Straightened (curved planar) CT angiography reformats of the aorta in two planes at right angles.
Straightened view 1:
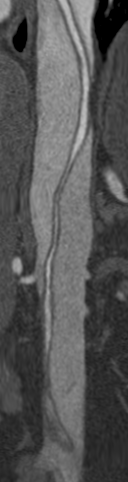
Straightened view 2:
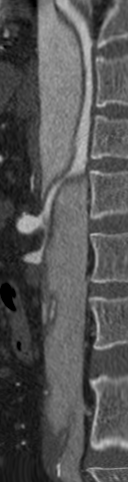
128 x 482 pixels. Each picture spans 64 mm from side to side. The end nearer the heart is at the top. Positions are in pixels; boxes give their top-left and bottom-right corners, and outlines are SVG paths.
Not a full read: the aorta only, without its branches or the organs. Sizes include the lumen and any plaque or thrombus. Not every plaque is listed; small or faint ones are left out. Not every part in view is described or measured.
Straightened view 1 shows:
Aorta from the descending thoracic part to the abdominal part outline M37 0H95L87 120L92 128L88 193L92 238L85 265L90 276L84 280L83 298L82 481H57L43 475L38 466L48 424L42 366L46 358L44 298L31 281L37 244L29 209L38 128Z: dissected, with a true and a false lumen, greatest width here about 30 mm. True lumen: outline M54 233L57 234L58 253L50 266L52 276L49 279L54 280L49 285L53 288L50 293L55 297L50 299L53 328L52 336L46 340L45 288L39 293L35 279L41 278L46 285L42 270L47 266L46 257L53 246Z; outline M79 429L82 433L83 446L81 456L77 458L80 461L77 468L79 469L78 480L57 481L55 473L60 470L42 463L39 458L46 444L45 441L48 439L56 443L69 454L75 448L69 435Z; (x=82, y=125). False lumen: outline M37 0H53L61 12L76 55L80 91L79 120L67 161L62 163L64 170L57 177L48 204L53 217L50 245L41 270L43 274L32 279L37 260L29 209L38 131Z; outline M89 131L92 238L85 265L90 276L84 280L83 298V411L82 422L66 430L57 417L48 374L49 339L56 318L53 273L62 237L60 206Z; outline M70 0H95L91 16V44L94 61L92 70L88 67L87 50L81 32L77 28L76 18L72 11L75 8L71 6Z. Non-calcified wall material: (x=45, y=366); (x=47, y=473); outline M47 419L56 420L54 424L59 429L57 432L60 439L67 443L71 440L74 446L73 451L69 452L63 449L58 442L49 439L45 434Z.
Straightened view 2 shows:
Aorta from the descending thoracic part to the abdominal part outline M38 0H91L93 91L85 168L83 448L77 468L81 481H54L56 474H46L40 456L45 444L47 327L42 318L44 268L34 262L43 234L33 226L42 208L43 181Z: dissection, with two lumens, up to about 28 mm wide on this picture. True lumen: (x=71, y=460); (x=80, y=144). False lumen: (x=59, y=79); (x=70, y=290). Non-calcified wall material: (x=47, y=391); (x=52, y=451). Wall calcification: (x=59, y=472).
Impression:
Dissection of the descending aorta and abdominal aorta. Aortic wall calcification.